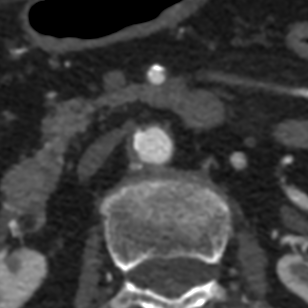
Transverse CT angiography image through the abdomen.
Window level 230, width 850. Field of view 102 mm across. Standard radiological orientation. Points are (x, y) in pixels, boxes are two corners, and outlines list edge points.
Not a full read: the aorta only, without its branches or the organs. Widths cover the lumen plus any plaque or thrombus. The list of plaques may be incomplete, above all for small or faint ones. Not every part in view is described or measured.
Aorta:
Abdominal aorta (127, 125)-(172, 171): single lumen, without aneurysm or stenosis, 16 x 15 mm. Lumen: outline (150, 127) (161, 129) (172, 146) (168, 158) (161, 163) (142, 161) (137, 152) (141, 146) (139, 138), about 420 HU. Non-calcified wall material: outline (128, 149) (133, 149) (142, 162) (161, 164) (162, 168) (140, 171) (127, 158), along the right posterior wall. Wall calcification: (138, 136), on the right anterior side.
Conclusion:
No aneurysm, dissection or stenosis here. Atherosclerosis, with calcified plaque and non-calcified plaque or thrombus.